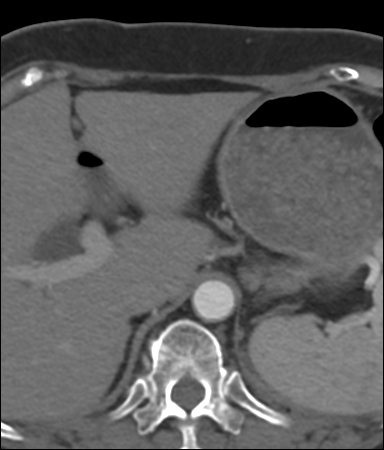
CT angiography of the aorta, axial slice.
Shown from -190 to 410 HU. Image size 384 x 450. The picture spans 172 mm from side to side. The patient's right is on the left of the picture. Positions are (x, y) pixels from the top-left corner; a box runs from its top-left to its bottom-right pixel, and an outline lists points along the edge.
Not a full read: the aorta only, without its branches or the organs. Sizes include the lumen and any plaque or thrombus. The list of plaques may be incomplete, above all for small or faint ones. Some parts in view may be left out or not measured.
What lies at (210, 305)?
Patent lumen of the aorta.
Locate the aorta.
Outline (207, 282) (219, 282) (230, 290) (231, 307) (219, 317) (206, 317) (195, 305) (195, 294).
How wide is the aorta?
Measuring 17 by 16 mm.
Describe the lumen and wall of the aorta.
Patent lumen: about 240 HU.
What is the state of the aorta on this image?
Single lumen, without aneurysm or stenosis.